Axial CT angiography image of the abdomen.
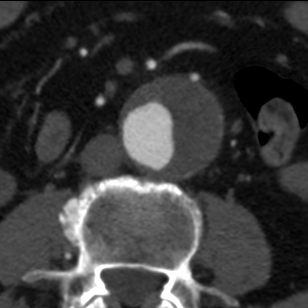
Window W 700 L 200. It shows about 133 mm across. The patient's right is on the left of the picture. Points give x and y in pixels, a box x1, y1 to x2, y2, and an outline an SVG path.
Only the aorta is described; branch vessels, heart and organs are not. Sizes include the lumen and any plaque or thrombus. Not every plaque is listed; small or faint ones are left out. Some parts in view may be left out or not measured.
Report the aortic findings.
Abdominal aorta x1=121 y1=74 x2=226 y2=180: aneurysmal, about 46 mm across. Patent lumen: outline M153 103L161 105L171 120L172 152L167 162L159 168L136 160L124 143V124L128 115L137 108Z, on the right side, about 350 HU. Non-calcified plaque or thrombus: (x=197, y=125), around most of the circumference.